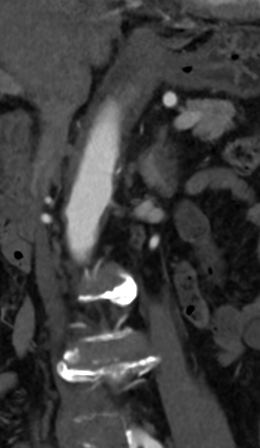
Coronal CT angiography reformat of the abdominal aorta.
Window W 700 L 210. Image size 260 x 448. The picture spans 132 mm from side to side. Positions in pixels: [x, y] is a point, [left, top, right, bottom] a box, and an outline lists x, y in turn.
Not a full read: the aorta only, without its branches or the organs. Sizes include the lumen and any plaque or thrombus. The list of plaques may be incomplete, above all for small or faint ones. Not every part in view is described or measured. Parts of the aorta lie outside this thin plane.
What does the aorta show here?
Aorta from the diaphragm to the abdominal part outline [108, 108, 116, 110, 118, 123, 118, 149, 111, 173, 110, 201, 102, 211, 107, 213, 103, 225, 96, 227, 100, 232, 86, 256, 78, 258, 65, 239, 66, 206, 91, 130]: not aneurysmal, dissected or narrowed, only partly in this plane. Non-calcified wall material: [103, 217], near 40 HU.